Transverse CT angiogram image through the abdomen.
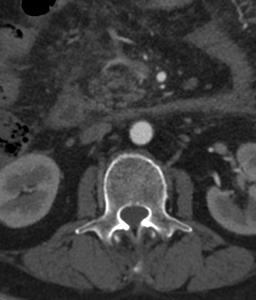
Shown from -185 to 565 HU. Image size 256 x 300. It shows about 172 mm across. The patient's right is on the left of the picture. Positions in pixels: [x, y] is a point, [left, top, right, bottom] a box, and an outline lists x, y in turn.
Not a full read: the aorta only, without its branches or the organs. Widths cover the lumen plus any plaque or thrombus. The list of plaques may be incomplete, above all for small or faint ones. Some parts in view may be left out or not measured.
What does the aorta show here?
Abdominal aorta: [130, 122, 151, 143]
- finding: no aneurysm, dissection or stenosis
- size: measuring 15 by 14 mm